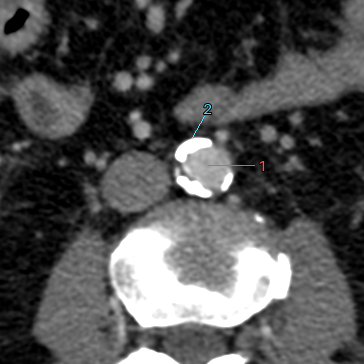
CT angiogram of the abdomen, axial slice.
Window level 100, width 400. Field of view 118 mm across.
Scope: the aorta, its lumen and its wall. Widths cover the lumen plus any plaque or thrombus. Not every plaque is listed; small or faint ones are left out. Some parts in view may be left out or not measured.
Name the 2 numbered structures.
1. Patent lumen of the abdominal aorta.
2. Calcified plaque in the abdominal aorta.
No aneurysm, dissection or stenosis here. Aortic wall calcification.